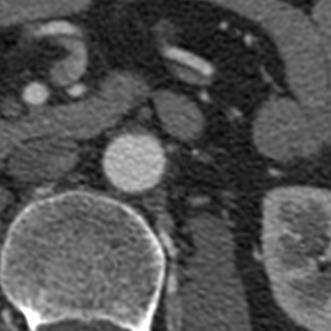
Transverse CT angiography image through the abdomen.
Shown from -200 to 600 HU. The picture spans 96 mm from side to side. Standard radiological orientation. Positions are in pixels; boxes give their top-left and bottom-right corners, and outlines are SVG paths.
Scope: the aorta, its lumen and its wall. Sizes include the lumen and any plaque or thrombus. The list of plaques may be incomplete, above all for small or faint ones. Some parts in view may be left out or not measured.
FINDINGS
Abdominal aorta x1=106 y1=136 x2=162 y2=190: no aneurysm, dissection or stenosis, measuring 17 by 16 mm. Contrast-filled lumen: about 330 HU.
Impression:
No aneurysm, dissection or stenosis here.